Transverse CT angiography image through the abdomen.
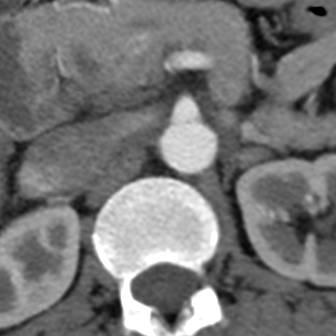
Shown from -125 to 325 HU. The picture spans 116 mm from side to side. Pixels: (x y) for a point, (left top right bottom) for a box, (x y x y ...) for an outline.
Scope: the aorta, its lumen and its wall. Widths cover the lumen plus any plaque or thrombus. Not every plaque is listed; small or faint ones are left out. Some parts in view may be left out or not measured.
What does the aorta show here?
Abdominal aorta: (161 116 216 173)
- finding: no aneurysm, dissection or stenosis
- size: diameter about 20 mm
- lumen: near 240 HU